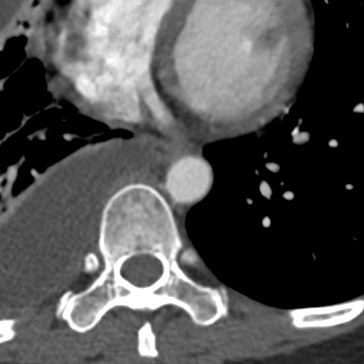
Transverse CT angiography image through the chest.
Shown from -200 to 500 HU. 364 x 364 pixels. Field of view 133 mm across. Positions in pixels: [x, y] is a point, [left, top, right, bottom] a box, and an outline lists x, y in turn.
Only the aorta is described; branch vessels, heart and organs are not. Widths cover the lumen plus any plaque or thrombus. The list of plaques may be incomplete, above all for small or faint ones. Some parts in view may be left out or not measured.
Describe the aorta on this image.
[{"segment": "descending aorta", "location": "[167, 158, 208, 201]", "finding": "normal", "size": "measuring 17 by 15 mm", "patent lumen": "about 320 HU"}]